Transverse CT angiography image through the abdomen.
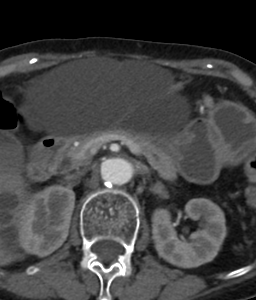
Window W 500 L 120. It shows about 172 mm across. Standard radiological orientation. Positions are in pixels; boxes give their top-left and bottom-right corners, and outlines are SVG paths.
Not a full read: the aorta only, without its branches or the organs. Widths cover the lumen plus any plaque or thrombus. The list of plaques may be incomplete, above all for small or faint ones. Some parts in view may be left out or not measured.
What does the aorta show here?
Abdominal aorta x1=101 y1=158 x2=132 y2=186: single lumen, without aneurysm or stenosis, measuring 22 by 19 mm. Lumen: near 240 HU. Wall calcification: (x=108, y=184), along the right posterior wall.